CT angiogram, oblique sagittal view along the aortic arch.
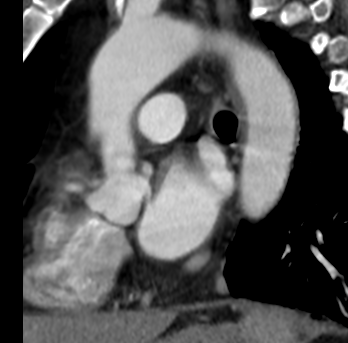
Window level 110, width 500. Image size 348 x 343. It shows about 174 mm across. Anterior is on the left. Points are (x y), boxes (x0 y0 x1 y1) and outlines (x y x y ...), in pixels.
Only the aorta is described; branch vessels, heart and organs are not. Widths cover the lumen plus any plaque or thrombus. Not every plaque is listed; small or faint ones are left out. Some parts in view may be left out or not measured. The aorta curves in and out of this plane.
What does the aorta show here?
Aorta from the ascending part to the arch outline (124 16 165 16 172 21 193 26 200 32 201 42 142 96 134 106 126 128 118 133 95 133 91 127 93 117 91 115 91 72 99 52 119 29): single lumen, without aneurysm or stenosis, greatest width here about 33 mm.
Aorta from the arch to the descending thoracic part outline (225 37 239 46 242 41 254 41 257 45 250 48 265 56 275 67 286 82 292 101 294 127 286 177 273 200 257 215 249 212 243 195 243 162 251 127 248 106 235 77 233 52 216 44 217 39 223 41): no aneurysm, dissection or stenosis, greatest width here about 22 mm. Non-calcified wall material: (250 43), about 30 HU.